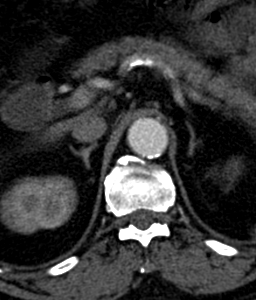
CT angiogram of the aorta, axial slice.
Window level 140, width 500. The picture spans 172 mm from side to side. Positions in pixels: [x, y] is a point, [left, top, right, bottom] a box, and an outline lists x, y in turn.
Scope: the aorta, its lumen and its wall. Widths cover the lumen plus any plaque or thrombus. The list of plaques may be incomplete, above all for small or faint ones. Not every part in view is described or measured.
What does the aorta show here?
Aorta [128, 118, 167, 158]: not aneurysmal, dissected or narrowed, 28 x 26 mm. Patent lumen: near 240 HU. Wall calcification: [150, 156], along the posterior wall.